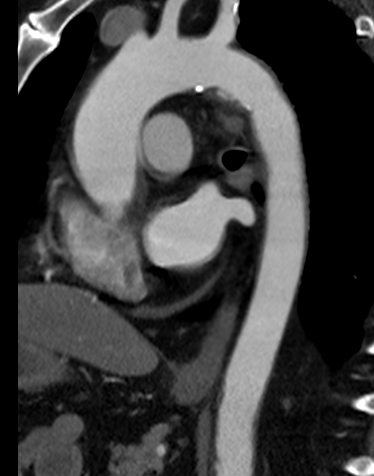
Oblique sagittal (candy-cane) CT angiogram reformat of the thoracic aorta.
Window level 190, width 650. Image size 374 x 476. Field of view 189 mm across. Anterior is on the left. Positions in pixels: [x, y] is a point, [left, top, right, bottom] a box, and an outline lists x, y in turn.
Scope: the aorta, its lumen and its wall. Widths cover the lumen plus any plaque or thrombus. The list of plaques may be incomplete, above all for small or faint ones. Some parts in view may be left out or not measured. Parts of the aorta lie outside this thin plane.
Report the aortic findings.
[{"segment": "aorta from the ascending part to the descending thoracic part", "location": "[74, 31, 303, 475]", "finding": "not aneurysmal, dissected or narrowed", "size": "greatest width here about 32 mm", "non-calcified wall material": "outline [215, 454, 220, 457, 221, 461, 221, 464, 216, 466, 217, 475, 213, 475, 212, 472, 212, 461]; [222, 396]", "wall calcification": "[199, 88]"}]